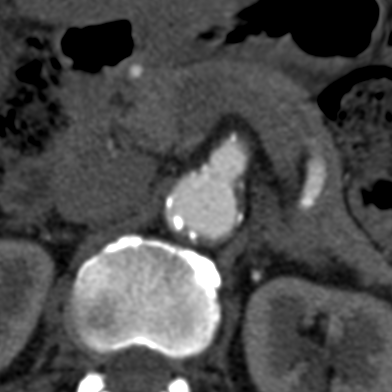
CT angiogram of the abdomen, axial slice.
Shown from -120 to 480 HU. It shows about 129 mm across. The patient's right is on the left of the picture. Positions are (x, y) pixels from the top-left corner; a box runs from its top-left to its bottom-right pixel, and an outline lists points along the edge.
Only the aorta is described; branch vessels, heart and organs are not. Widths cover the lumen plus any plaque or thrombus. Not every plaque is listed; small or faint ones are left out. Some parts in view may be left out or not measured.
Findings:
Abdominal aorta (166, 170)-(238, 240): single lumen, without aneurysm or stenosis, about 24 mm across. Patent lumen: outline (213, 174) (232, 187) (236, 211) (234, 224) (228, 232) (217, 238) (207, 238) (200, 233) (197, 224) (188, 222) (188, 217) (176, 209) (175, 188) (185, 178) (195, 180) (202, 175) (207, 180). Calcified plaque: (177, 221), along the right posterior wall.
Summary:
No aneurysm, dissection or stenosis here. Calcified plaque.